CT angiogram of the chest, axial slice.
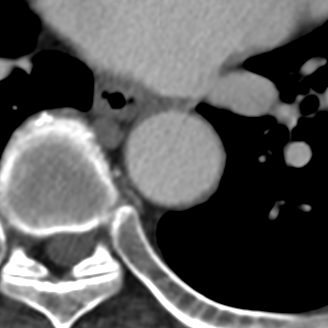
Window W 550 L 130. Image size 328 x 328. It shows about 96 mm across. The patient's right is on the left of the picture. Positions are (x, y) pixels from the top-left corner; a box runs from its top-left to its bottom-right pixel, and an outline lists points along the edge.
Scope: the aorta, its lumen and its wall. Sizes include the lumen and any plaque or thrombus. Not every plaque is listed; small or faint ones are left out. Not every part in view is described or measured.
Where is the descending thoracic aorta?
(129, 109)-(225, 207).
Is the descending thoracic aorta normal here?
Not aneurysmal, dissected or narrowed.
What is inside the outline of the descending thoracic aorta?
Contrast-filled lumen: about 200 HU. Non-calcified wall material: (203, 195), on the left posterior side.
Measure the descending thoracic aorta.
Measuring 29 by 28 mm.